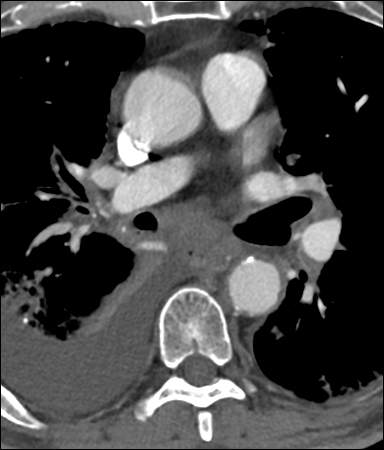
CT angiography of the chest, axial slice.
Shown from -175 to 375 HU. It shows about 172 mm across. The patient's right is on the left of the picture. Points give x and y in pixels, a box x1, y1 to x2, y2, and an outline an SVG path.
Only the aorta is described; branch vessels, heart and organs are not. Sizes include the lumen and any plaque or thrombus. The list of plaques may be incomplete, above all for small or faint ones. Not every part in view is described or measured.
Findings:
Proximal ascending aorta x1=125 y1=72 x2=198 y2=147: no aneurysm, dissection or stenosis, diameter about 33 mm.
Descending thoracic aorta x1=230 y1=257 x2=284 y2=314: not aneurysmal, dissected or narrowed, diameter about 25 mm. Patent lumen: near 230 HU. Calcified plaque: (x=250, y=259), along the anterior wall.
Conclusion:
No aneurysm, dissection or stenosis here. Atherosclerosis, with aortic wall calcification.